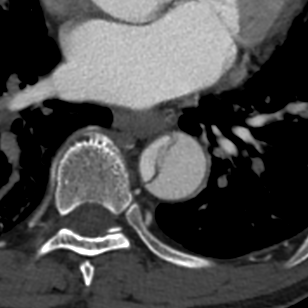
Axial CT angiography image of the chest.
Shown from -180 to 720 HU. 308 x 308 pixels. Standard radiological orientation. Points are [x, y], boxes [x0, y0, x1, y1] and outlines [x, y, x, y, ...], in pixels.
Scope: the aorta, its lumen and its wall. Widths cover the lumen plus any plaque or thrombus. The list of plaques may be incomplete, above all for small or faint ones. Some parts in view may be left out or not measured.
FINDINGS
Descending thoracic aorta outline [173, 132, 186, 134, 194, 139, 210, 162, 205, 170, 203, 186, 194, 195, 162, 199, 149, 192, 142, 181, 138, 164, 143, 150, 151, 142, 161, 135]: dissection. True lumen: outline [161, 136, 165, 142, 155, 161, 155, 173, 151, 179, 142, 181, 138, 169, 140, 156, 151, 142], on the right side, near 430 HU. False lumen: [182, 166], near 380 HU.
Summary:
Dissection of the descending thoracic aorta.